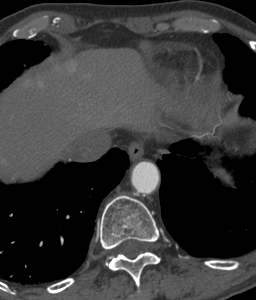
CT angiogram of the aorta, axial slice.
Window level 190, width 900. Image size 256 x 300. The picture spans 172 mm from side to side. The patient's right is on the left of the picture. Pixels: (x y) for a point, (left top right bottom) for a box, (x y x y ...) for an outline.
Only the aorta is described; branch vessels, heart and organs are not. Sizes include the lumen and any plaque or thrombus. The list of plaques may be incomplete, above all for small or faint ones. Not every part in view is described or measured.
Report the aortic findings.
Aorta (130 160 159 195): not aneurysmal, dissected or narrowed, measuring 24 by 20 mm. Lumen: outline (140 162 149 162 153 164 158 173 158 181 155 187 146 193 137 192 137 189 132 183 133 170).